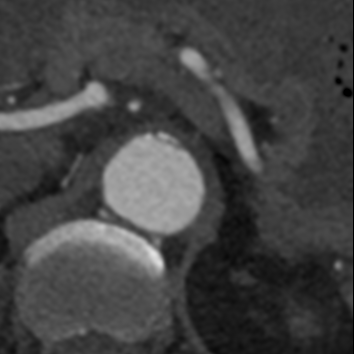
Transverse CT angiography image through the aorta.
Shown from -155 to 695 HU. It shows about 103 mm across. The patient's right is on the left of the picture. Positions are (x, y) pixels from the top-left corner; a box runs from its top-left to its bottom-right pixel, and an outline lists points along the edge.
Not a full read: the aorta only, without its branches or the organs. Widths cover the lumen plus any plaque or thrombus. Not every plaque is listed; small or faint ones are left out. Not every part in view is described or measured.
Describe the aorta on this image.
Aorta outline (147, 128) (171, 130) (176, 144) (199, 169) (204, 184) (199, 211) (190, 223) (174, 232) (141, 228) (120, 216) (103, 197) (106, 165): wider than usual, diameter about 29 mm.